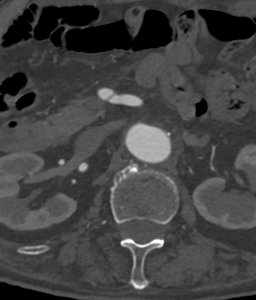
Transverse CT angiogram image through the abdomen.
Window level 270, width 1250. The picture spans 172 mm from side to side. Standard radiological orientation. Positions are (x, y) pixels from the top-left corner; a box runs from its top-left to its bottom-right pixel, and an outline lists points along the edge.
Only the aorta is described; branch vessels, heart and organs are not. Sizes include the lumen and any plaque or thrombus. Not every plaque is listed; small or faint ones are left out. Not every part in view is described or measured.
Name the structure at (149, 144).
Patent lumen of the abdominal aorta.
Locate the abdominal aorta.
(125, 121)-(170, 162).
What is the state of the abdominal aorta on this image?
Single lumen, without aneurysm or stenosis.
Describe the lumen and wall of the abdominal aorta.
Patent lumen: about 500 HU.
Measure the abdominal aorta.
Short axis about 25 mm (oblique cut).